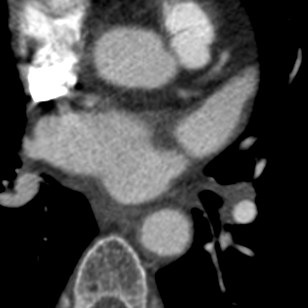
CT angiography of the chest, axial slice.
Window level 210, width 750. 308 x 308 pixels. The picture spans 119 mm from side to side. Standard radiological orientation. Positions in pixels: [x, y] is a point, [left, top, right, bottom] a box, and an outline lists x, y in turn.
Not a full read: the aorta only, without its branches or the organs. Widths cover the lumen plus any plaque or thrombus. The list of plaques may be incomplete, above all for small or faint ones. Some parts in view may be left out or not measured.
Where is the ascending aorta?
[96, 29, 174, 85].
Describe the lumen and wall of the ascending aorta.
Contrast-filled lumen: near 320 HU.
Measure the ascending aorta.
Short axis about 22 mm (oblique cut).
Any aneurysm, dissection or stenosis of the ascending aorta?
Single lumen, without aneurysm or stenosis.
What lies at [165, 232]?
Contrast-filled lumen of the descending aorta.
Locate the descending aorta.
[142, 211, 188, 253].
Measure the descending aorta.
About 18 mm across.
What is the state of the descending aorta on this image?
Not aneurysmal, dissected or narrowed.
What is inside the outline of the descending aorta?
Contrast-filled lumen: near 320 HU.